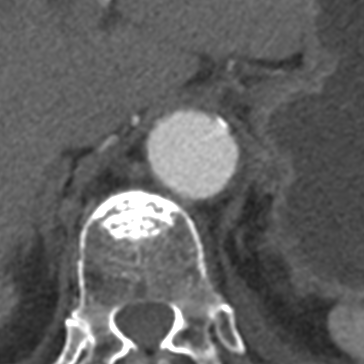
CT angiogram of the aorta, axial slice.
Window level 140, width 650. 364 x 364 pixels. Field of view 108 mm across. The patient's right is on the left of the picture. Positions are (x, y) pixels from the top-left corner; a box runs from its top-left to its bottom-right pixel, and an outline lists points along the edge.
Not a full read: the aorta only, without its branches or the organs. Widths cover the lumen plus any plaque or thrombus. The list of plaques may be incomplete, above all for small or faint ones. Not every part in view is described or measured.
FINDINGS
Aorta (149, 112)-(236, 196): no aneurysm, dissection or stenosis, diameter about 26 mm. Lumen: about 290 HU. Wall calcification: (222, 123), on the left anterior side.
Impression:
No aneurysm, dissection or stenosis here. Atherosclerosis, with calcified plaque.